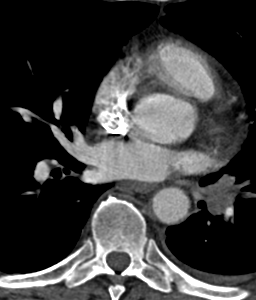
Axial CT angiogram image of the chest.
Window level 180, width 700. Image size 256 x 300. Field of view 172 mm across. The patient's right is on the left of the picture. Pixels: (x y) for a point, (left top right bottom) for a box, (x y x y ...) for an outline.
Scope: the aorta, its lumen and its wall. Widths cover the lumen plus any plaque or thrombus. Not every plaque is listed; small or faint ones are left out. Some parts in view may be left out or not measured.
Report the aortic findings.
Descending thoracic aorta (150 188 188 222): not aneurysmal, dissected or narrowed, about 24 mm across.